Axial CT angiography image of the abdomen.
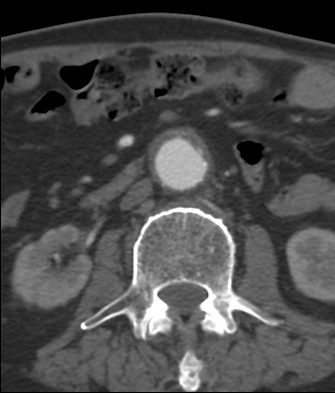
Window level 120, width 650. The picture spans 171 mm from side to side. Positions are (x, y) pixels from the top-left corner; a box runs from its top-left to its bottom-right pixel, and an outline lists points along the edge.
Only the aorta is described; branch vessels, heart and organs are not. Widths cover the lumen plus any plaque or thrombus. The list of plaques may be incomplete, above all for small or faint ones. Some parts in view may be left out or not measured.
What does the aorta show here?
Abdominal aorta: (149, 128)-(210, 189)
- finding: aneurysmal
- size: diameter about 32 mm
- lumen: outline (177, 138) (187, 141) (196, 151) (199, 149) (201, 158) (207, 164) (202, 179) (193, 186) (182, 189) (163, 184) (157, 173) (155, 162) (160, 148) (167, 141), about 260 HU
- non-calcified plaque or thrombus: outline (172, 128) (187, 128) (196, 132) (209, 147) (210, 158) (203, 159) (202, 151) (198, 147) (195, 149) (185, 139) (180, 137) (169, 139) (159, 148) (155, 156) (155, 169) (160, 178) (157, 180) (149, 166) (149, 151) (153, 142) (163, 132), on the anterior side, near 50 HU